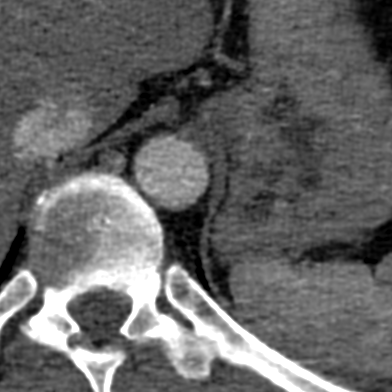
Transverse CT image through the aorta.
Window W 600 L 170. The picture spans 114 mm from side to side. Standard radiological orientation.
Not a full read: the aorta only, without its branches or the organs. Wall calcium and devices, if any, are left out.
Impression:
Arterial phase. Attenuation in the aorta is near 220 HU. Normal aorta.